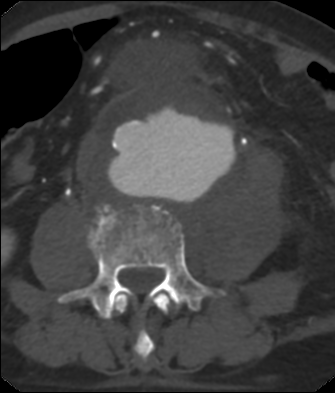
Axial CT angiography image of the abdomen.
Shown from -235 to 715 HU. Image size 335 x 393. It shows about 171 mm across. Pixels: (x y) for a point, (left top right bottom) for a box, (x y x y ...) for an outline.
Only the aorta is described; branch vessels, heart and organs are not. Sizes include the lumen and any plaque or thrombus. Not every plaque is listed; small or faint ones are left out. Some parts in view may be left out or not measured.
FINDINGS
Abdominal aorta outline (152 83 181 85 198 97 214 102 231 119 233 132 239 146 240 164 230 175 223 178 202 201 183 203 177 199 167 202 128 199 109 190 98 179 97 160 100 152 100 137 97 122 102 112 111 101 132 89): aneurysm, 75 x 62 mm. Patent lumen: outline (164 109 231 130 235 153 230 165 191 201 128 194 119 190 109 176 111 163 122 156 116 142 122 136 118 127 129 122 131 127 137 128 141 122 147 122 150 115). Non-calcified plaque or thrombus: (143 102), along the right anterior wall; (157 200), on the posterior side; (235 164), on the left posterior side. Wall calcification: (115 145), on the right side.
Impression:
Aneurysm of the abdominal aorta. Calcified plaque and non-calcified plaque or thrombus.